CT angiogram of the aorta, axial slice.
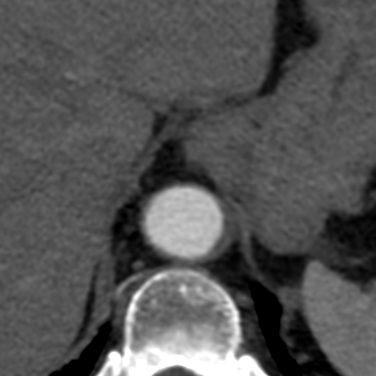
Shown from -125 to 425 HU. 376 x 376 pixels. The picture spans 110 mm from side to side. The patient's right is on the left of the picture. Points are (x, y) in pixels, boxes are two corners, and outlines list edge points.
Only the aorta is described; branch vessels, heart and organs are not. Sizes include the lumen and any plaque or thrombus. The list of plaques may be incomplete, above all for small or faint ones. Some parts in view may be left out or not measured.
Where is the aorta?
Outline (171, 189) (201, 191) (220, 212) (218, 236) (202, 254) (175, 254) (148, 234) (150, 208).
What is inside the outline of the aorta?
Patent lumen: about 280 HU.
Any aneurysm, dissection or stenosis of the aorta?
Not aneurysmal, dissected or narrowed.
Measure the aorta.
Measuring 22 by 19 mm.